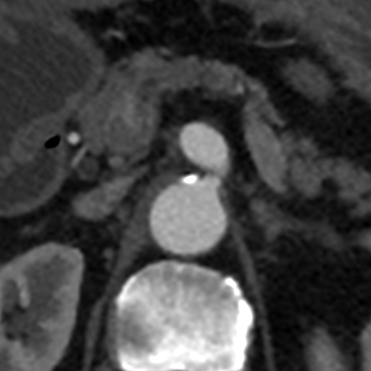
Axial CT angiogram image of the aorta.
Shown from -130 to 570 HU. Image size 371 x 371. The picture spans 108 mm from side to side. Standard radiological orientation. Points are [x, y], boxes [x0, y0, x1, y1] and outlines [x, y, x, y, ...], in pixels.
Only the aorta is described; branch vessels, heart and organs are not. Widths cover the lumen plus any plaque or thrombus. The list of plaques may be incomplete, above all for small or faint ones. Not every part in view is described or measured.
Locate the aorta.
[149, 176, 227, 254].
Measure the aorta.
About 23 mm across.
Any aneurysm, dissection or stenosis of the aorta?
Single lumen, without aneurysm or stenosis.
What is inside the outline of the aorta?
Lumen: near 330 HU. Wall calcification: [190, 179], on the anterior side.